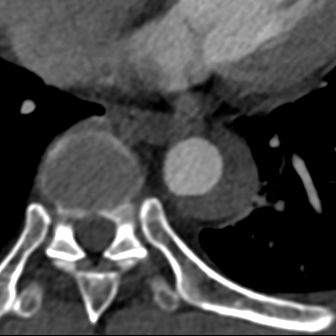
Axial CT angiography image of the chest.
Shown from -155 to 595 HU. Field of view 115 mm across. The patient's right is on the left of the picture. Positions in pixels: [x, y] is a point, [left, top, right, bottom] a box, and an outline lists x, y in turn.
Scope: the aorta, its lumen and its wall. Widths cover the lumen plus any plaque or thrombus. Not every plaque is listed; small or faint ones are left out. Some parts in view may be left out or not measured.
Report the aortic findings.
Descending aorta [166, 133, 255, 218]: non-enhancing thickening of the wall that narrows the lumen, diameter about 30 mm. Patent lumen: outline [188, 139, 206, 141, 216, 149, 220, 157, 220, 175, 204, 193, 179, 195, 168, 186, 166, 159, 178, 143], on the right side, 40% of the cross-section, near 280 HU. Wall thickening: [236, 179], along the left wall.